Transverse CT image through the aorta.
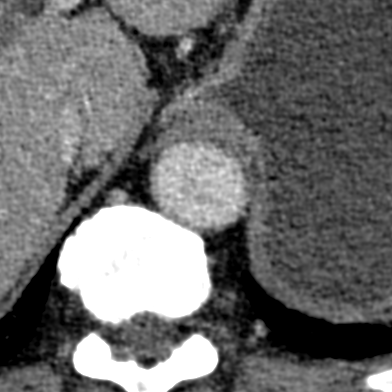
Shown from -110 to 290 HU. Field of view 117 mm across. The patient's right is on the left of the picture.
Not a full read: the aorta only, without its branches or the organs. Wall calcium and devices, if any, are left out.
Impression:
Contrast-enhanced, venous phase. The aortic blood measures about 180 HU. No aneurysm or dissection.